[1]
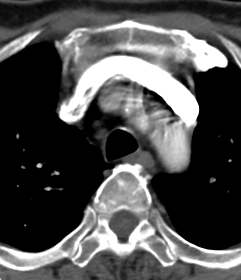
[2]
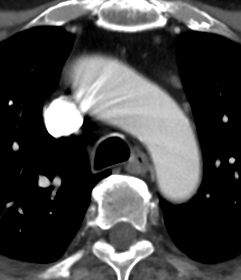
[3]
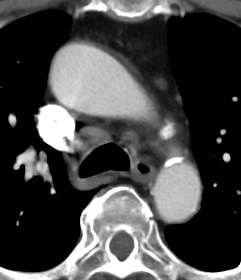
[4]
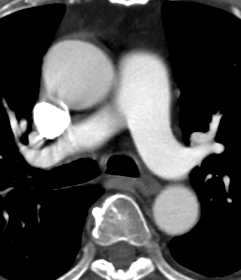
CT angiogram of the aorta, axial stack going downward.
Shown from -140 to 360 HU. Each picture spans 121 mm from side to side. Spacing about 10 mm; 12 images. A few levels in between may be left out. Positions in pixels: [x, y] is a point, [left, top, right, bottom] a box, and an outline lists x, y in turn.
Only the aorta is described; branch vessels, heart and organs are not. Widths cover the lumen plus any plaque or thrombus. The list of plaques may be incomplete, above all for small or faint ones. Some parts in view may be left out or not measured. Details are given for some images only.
Image 2. Aortic arch outline [84, 57, 117, 59, 156, 85, 185, 115, 196, 141, 198, 154, 198, 181, 196, 189, 187, 198, 170, 200, 162, 193, 154, 173, 154, 163, 149, 150, 136, 136, 116, 124, 84, 112, 75, 103, 73, 67]: single lumen, without aneurysm or stenosis, seen along its length, about 29 mm in width.
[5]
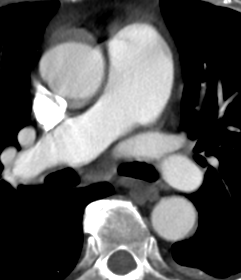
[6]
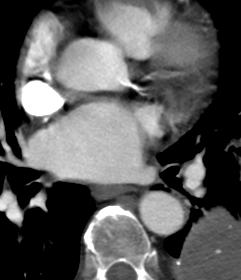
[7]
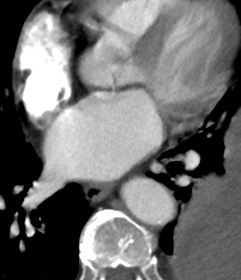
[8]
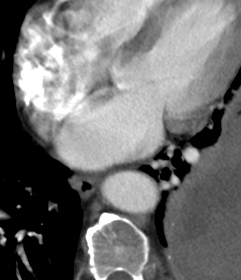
Image 6. Descending thoracic aorta [139, 191, 182, 233]: no aneurysm, dissection or stenosis, measuring 24 by 20 mm.
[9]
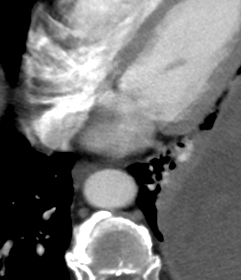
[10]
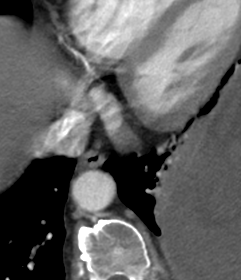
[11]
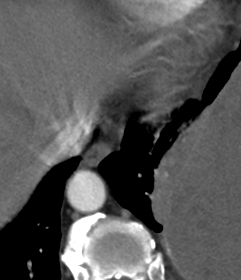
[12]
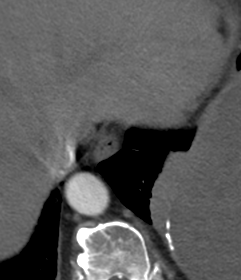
Image 9. Descending thoracic aorta [85, 169, 136, 209]: not aneurysmal, dissected or narrowed, short axis about 20 mm (oblique cut).
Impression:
No dissection or stenosis on these images. Atherosclerosis, with aortic wall calcification.